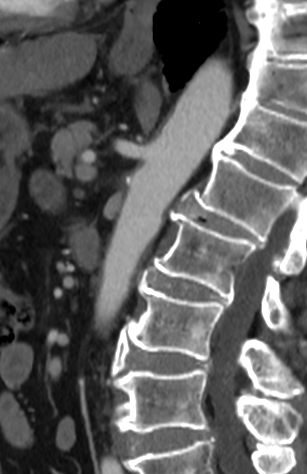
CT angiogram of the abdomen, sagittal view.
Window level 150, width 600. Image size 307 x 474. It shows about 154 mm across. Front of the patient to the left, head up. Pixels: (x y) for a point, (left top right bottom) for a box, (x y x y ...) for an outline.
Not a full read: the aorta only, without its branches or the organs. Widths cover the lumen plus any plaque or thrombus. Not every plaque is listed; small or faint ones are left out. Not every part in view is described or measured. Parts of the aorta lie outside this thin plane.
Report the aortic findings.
Aorta from the diaphragm to the abdominal part outline (212 57 230 62 223 69 228 113 165 204 153 251 135 280 112 313 101 314 96 280 104 275 134 167): not aneurysmal, dissected or narrowed, up to about 26 mm wide on this picture. Non-calcified plaque or thrombus: outline (99 277 102 277 103 281 101 292 97 296 95 287); outline (149 241 153 251 146 261 142 262 138 272 133 275 136 277 135 280 130 281 129 277 137 259); outline (216 57 224 57 226 61 224 68 214 63).